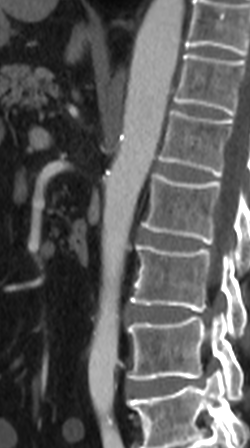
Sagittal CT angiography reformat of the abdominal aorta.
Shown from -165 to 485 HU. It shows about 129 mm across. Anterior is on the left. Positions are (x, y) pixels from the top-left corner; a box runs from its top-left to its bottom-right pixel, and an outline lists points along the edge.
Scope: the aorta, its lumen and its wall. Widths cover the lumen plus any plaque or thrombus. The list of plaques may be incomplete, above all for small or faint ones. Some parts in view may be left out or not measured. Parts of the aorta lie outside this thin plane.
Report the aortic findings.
Aorta from the descending thoracic part to the abdominal part: outline (155, 0) (182, 2) (178, 54) (158, 141) (136, 196) (118, 275) (118, 362) (113, 372) (117, 379) (108, 414) (112, 428) (101, 428) (100, 416) (90, 392) (89, 359) (105, 282) (106, 183) (103, 179) (118, 156) (120, 143) (117, 137) (124, 127) (137, 36)
- finding: not aneurysmal, dissected or narrowed
- size: greatest width here about 22 mm
- wall calcification: (108, 173); (121, 137)